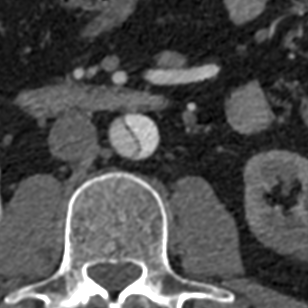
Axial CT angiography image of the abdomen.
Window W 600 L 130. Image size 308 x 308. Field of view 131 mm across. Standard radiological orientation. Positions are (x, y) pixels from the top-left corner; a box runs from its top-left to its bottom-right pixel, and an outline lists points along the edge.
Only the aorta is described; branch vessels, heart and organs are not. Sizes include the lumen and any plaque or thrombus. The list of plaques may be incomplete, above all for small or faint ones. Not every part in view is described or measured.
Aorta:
Abdominal aorta (111, 114)-(157, 157): dissection, diameter about 19 mm. True lumen: (123, 140), along the right wall. False lumen: outline (128, 114) (143, 115) (156, 127) (157, 143) (150, 151) (143, 151) (143, 146) (125, 123) (125, 116), along the left anterior wall, near 280 HU.
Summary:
Dissection of the abdominal aorta.